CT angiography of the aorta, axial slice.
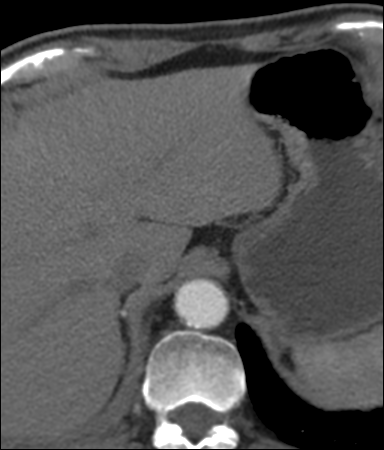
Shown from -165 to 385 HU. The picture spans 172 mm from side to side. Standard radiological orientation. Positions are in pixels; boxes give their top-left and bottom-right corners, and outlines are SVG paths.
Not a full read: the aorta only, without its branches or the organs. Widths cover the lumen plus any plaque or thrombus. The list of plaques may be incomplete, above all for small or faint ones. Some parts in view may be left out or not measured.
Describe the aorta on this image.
Aorta: x1=176 y1=279 x2=227 y2=327
- finding: not aneurysmal, dissected or narrowed
- size: about 22 mm across
- patent lumen: about 240 HU